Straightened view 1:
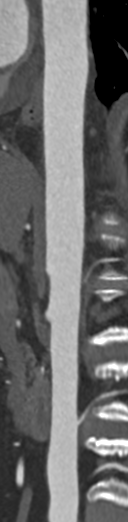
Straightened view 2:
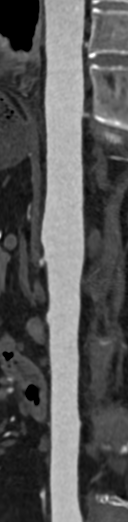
Straightened (curved planar) CT angiogram reformats of the aorta in two planes at right angles.
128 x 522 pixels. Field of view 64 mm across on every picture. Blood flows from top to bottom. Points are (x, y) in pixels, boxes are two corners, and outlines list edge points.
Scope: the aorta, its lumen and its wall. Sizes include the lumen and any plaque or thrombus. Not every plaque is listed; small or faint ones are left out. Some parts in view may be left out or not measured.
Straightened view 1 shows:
Aorta from the descending thoracic part to the abdominal part (41, 0)-(88, 521): normal, up to about 22 mm wide on this picture.
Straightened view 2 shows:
Aorta from the descending thoracic part to the abdominal part (39, 0)-(84, 521): unremarkable, greatest width here about 21 mm.
Summary:
Normal aorta here.